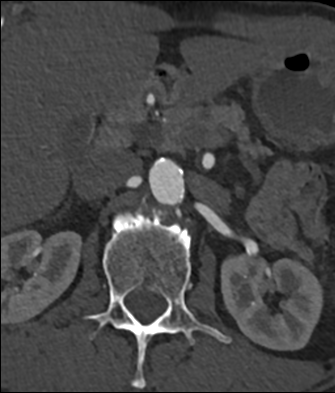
Axial CT angiography image of the abdomen.
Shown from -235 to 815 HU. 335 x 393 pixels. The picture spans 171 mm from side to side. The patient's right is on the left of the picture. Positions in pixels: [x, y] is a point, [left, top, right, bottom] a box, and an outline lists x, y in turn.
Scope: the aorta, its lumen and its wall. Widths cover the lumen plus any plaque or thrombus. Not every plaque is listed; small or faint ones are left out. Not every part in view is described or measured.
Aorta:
Abdominal aorta [148, 159, 184, 205]: single lumen, without aneurysm or stenosis, about 19 mm wide, cut at a slant. Contrast-filled lumen: about 450 HU. Calcified plaque: [162, 159], on the anterior side; [180, 171], on the left anterior side; [181, 196], on the left posterior side.
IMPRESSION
No aneurysm, dissection or stenosis here. Aortic wall calcification.